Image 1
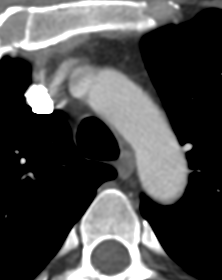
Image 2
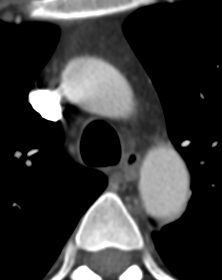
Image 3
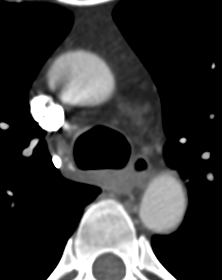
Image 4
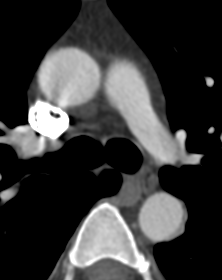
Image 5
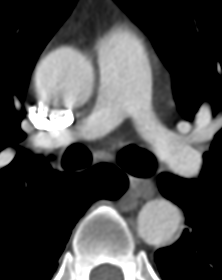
Consecutive axial CT angiogram images running from head to feet.
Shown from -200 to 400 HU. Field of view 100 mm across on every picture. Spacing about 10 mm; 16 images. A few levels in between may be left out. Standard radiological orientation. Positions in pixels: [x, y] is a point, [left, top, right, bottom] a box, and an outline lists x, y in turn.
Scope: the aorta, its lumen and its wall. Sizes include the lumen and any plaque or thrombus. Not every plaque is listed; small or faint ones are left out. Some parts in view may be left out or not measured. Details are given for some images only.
Image 3. Ascending aorta [53, 51, 113, 104]: unremarkable, about 24 mm wide, cut at a slant. Descending aorta [139, 173, 184, 231]: unremarkable, short axis about 20 mm (oblique cut).
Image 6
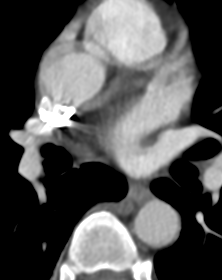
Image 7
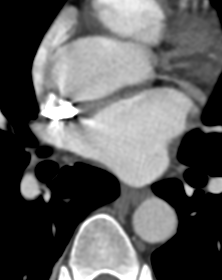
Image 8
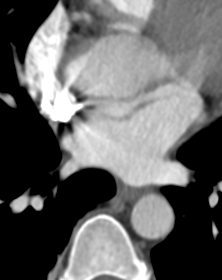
Image 7. Descending aorta [133, 197, 176, 241]: single lumen, without aneurysm or stenosis, 20 x 19 mm.
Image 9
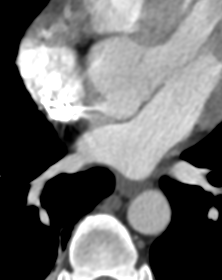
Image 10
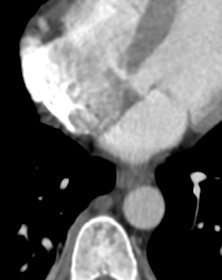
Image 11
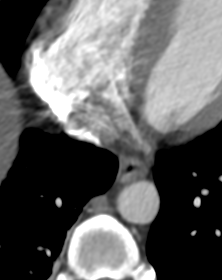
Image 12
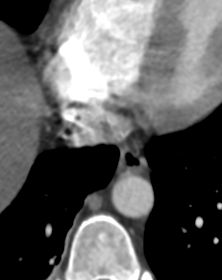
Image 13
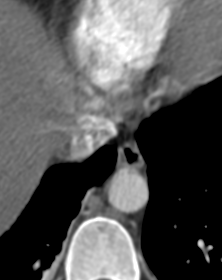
Image 10. Descending aorta [124, 187, 164, 228]: normal, diameter about 19 mm.
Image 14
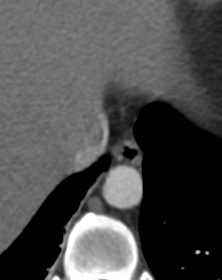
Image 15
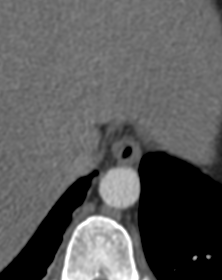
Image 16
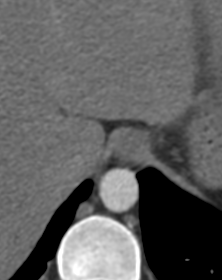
Image 15. Aorta [99, 168, 138, 208]: unremarkable, about 19 mm across.
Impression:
No aneurysm, dissection or stenosis on these images.